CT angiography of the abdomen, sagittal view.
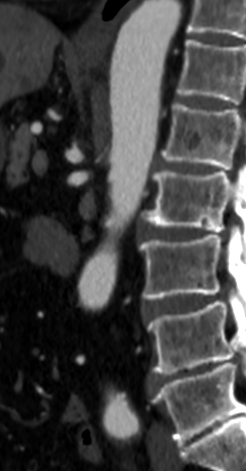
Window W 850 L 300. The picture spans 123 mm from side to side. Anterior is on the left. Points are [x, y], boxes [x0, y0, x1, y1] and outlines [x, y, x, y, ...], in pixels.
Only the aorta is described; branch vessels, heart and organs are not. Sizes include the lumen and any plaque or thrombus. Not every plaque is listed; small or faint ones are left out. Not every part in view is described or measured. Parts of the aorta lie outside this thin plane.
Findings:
Aorta from the descending thoracic part to the abdominal part outline [146, 0, 176, 0, 179, 5, 178, 24, 170, 37, 163, 58, 158, 95, 157, 133, 143, 191, 134, 211, 123, 226, 111, 229, 108, 226, 108, 218, 113, 209, 112, 185, 108, 178, 111, 171, 109, 156, 113, 137, 112, 108, 109, 101, 113, 51, 124, 23]: not aneurysmal, dissected or narrowed, greatest width here about 26 mm.
Abdominal aorta [78, 247, 115, 306]: not aneurysmal, dissected or narrowed, up to about 16 mm wide on this picture.
Abdominal aorta [101, 390, 139, 431]: no aneurysm, dissection or stenosis, only partly in this plane.
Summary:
No aneurysm, dissection or stenosis here.